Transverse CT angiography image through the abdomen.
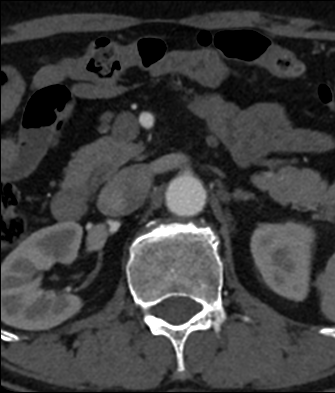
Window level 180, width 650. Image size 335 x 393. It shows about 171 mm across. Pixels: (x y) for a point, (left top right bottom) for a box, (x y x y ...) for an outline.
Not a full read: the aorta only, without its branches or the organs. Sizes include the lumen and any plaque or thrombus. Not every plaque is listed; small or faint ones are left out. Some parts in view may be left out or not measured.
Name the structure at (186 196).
Contrast-filled lumen of the abdominal aorta.
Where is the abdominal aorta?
(168 177 203 214).
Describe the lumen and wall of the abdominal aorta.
Contrast-filled lumen: near 280 HU.
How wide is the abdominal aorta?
Measuring 20 by 18 mm.
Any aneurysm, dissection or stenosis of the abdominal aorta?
Not aneurysmal, dissected or narrowed.